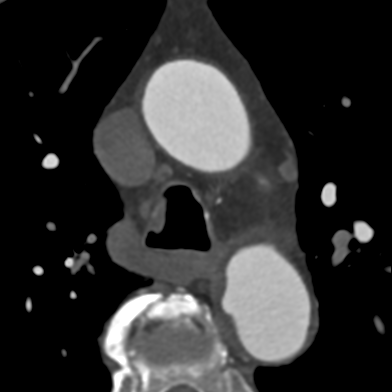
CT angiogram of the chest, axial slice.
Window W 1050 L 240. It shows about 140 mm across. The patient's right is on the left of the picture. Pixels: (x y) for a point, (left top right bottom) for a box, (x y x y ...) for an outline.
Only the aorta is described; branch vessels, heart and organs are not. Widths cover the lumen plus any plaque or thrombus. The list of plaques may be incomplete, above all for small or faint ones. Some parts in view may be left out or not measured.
Aorta:
Ascending aorta (142 59 248 171): no dissection or stenosis seen; the true width is hard to judge on this cut, about 33 mm wide, cut at a slant. Lumen: about 510 HU.
Descending thoracic aorta (215 245 308 361): mildly dilated, short axis about 31 mm (oblique cut). Lumen: about 460 HU. Non-calcified plaque or thrombus: outline (222 268 226 270 226 289 218 300 215 282), on the right anterior side; (229 319), on the right posterior side.
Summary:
Mild dilatation of the descending thoracic aorta. Non-calcified plaque or thrombus.